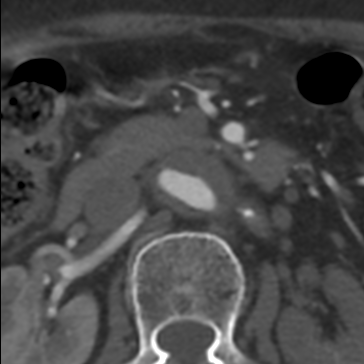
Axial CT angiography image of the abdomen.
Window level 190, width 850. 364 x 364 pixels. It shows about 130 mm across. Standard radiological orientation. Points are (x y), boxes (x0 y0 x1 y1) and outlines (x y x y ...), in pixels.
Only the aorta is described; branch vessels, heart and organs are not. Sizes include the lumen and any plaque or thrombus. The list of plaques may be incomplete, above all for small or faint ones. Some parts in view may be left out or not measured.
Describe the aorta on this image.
[{"segment": "abdominal aorta", "location": "(154 151 225 216)", "finding": "dissected, with a true and a false lumen", "size": "about 23 mm wide, cut at a slant", "true lumen": "outline (164 170 200 180 212 194 214 204 209 209 196 207 172 194 160 182 160 174), near 330 HU", "false lumen": "outline (156 180 166 191 187 202 192 213 183 214 166 205 156 193), on the right posterior side; outline (182 151 207 157 221 171 225 189 219 203 200 179 170 169 158 169 170 155), along the left anterior wall; (200 211), on the posterior side"}]